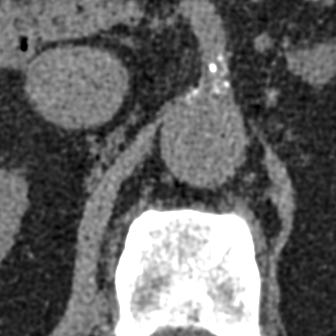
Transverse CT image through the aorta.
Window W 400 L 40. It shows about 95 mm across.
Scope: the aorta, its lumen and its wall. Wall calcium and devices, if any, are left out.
No intravenous contrast. Attenuation in the aorta is near 40 HU.